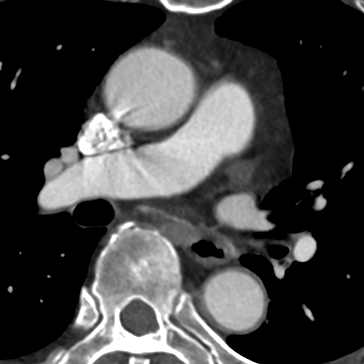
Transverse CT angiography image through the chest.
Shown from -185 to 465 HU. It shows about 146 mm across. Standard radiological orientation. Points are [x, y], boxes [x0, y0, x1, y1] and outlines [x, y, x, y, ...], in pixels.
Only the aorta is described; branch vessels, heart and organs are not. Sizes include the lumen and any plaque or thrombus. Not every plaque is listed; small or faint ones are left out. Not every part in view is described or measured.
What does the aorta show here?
Ascending aorta: outline [139, 48, 165, 50, 179, 58, 193, 75, 193, 101, 168, 126, 158, 129, 132, 127, 109, 116, 106, 104, 107, 77, 124, 57]
- finding: borderline calibre; not dissected or narrowed
- size: 37 x 33 mm
Descending aorta: outline [226, 271, 255, 274, 262, 281, 267, 294, 260, 318, 246, 330, 228, 331, 219, 328, 208, 320, 201, 306, 204, 286, 214, 276]
- finding: no aneurysm, dissection or stenosis
- size: diameter about 26 mm